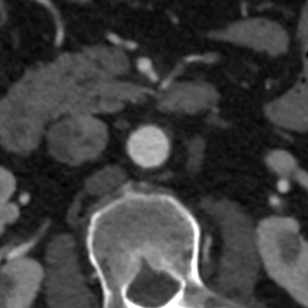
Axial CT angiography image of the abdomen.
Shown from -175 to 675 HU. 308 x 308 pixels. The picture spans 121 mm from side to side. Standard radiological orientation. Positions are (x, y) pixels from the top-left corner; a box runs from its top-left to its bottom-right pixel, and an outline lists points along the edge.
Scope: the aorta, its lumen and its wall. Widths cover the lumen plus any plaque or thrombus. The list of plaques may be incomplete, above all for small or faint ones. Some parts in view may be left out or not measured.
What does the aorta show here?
Abdominal aorta (126, 125)-(168, 167): no aneurysm, dissection or stenosis, 17 x 16 mm. Patent lumen: near 400 HU.